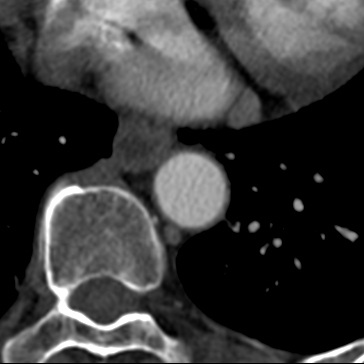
CT angiogram of the aorta, axial slice.
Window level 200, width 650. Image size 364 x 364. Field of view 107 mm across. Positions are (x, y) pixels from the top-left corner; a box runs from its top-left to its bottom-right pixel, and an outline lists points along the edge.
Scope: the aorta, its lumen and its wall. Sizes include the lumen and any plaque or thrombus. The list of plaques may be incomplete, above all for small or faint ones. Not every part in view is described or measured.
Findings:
Aorta (158, 155)-(223, 224): no aneurysm, dissection or stenosis, diameter about 20 mm. Patent lumen: about 300 HU.
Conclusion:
No aneurysm, dissection or stenosis here.